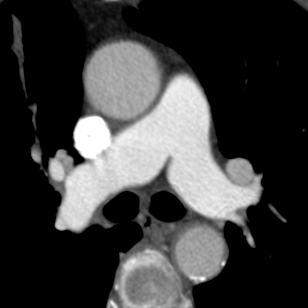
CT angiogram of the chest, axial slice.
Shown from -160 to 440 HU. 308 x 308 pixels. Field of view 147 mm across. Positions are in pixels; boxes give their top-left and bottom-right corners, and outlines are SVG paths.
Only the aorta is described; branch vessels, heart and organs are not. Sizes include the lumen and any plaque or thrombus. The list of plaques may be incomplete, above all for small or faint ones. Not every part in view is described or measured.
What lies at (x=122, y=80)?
Lumen of the ascending aorta.
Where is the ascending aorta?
x1=85 y1=41 x2=159 y2=119.
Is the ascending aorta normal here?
Borderline in width, below aneurysm size; no dissection or stenosis.
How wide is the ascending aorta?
37 x 35 mm.
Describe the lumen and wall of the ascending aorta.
Lumen: near 230 HU.
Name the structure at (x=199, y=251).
Lumen of the descending thoracic aorta.
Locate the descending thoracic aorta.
x1=174 y1=222 x2=226 y2=282.
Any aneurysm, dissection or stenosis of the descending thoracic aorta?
No aneurysm, dissection or stenosis.
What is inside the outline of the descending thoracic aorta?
Lumen: outline M195 226L210 228L222 241L220 256L222 260L219 269L208 277L194 275L188 270L184 272L176 258V244L190 228Z. Calcified plaque: (x=202, y=278), along the posterior wall; (x=223, y=263), on the left posterior side.
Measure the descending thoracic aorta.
About 27 mm across.